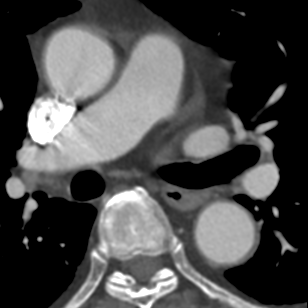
Transverse CT angiography image through the chest.
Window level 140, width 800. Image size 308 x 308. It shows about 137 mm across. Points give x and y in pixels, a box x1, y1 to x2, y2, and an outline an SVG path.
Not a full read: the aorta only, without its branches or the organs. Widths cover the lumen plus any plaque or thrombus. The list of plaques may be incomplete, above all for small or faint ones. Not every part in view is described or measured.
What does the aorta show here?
Proximal ascending aorta outline M67 29H77L98 38L110 49L112 57V69L107 80L97 90L78 98L72 104H66L54 93L46 71L48 46L59 32Z: no aneurysm, dissection or stenosis, diameter about 31 mm. Patent lumen: about 310 HU.
Descending aorta outline M219 197L242 200L259 219V242L256 248L238 263L219 264L209 260L198 249L193 238L196 215L208 202Z: no aneurysm, dissection or stenosis, about 30 mm across. Patent lumen: outline M222 203L236 206L247 216L253 228L250 247L233 261L213 260L199 246L196 237L201 215L211 206Z. Non-calcified plaque or thrombus: (x=251, y=214), along the left anterior wall, near 30 HU.